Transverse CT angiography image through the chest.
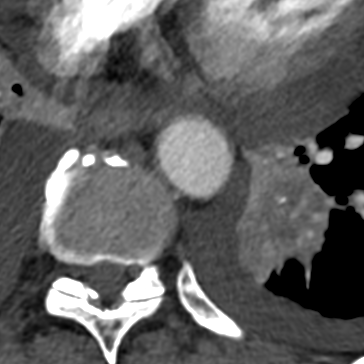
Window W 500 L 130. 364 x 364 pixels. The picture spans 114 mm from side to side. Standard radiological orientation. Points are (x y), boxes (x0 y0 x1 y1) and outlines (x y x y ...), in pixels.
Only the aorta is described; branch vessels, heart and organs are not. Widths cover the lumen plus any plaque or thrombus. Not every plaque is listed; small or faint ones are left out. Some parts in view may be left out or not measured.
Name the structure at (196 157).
Contrast-filled lumen of the descending aorta.
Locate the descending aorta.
Outline (176 120 205 120 231 146 231 176 207 196 188 194 174 185 161 167 161 133).
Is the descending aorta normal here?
Not aneurysmal, dissected or narrowed.
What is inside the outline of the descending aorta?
Contrast-filled lumen: about 220 HU.
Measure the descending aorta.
Measuring 26 by 22 mm.